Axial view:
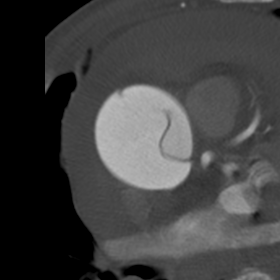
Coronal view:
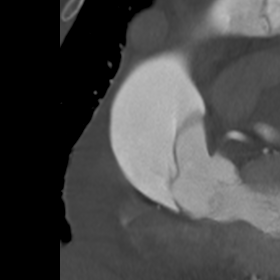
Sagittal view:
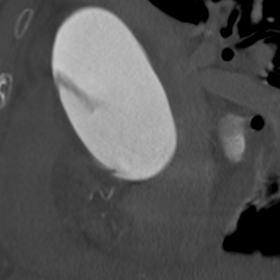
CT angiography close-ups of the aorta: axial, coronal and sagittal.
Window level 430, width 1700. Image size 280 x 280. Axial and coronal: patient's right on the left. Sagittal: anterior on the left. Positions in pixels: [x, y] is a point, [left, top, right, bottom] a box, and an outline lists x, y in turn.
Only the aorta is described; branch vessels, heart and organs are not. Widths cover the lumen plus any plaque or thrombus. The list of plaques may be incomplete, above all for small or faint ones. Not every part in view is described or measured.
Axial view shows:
[{"segment": "proximal ascending aorta", "location": "[95, 86, 191, 188]", "finding": "dissection, with two lumens", "true lumen": "outline [131, 86, 157, 87, 177, 100, 185, 110, 191, 134, 191, 151, 188, 158, 172, 161, 163, 156, 158, 147, 158, 138, 162, 139, 170, 126, 168, 115, 156, 108, 129, 104, 124, 99, 123, 90], along the left anterior wall, about 640 HU", "false lumen": "outline [115, 92, 122, 92, 123, 99, 133, 107, 152, 108, 164, 113, 167, 127, 157, 138, 159, 151, 165, 159, 172, 162, 190, 162, 188, 174, 175, 187, 134, 187, 118, 179, 105, 166, 97, 150, 95, 121, 106, 99], on the right posterior side, near 720 HU"}]
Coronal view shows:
[{"segment": "ascending aorta", "location": "[111, 52, 240, 178]", "finding": "dissected, with a true and a false lumen", "true lumen": "[192, 157]", "false lumen": "[151, 108], about 740 HU"}]
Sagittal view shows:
[{"segment": "ascending aorta", "location": "[52, 7, 176, 158]", "finding": "dissection, with two lumens", "true lumen": "[79, 112]", "false lumen": "[102, 59], near 750 HU"}]
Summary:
Dissection of the ascending aorta. The ascending aorta is involved: Stanford type A.